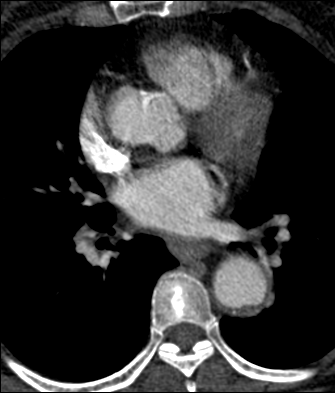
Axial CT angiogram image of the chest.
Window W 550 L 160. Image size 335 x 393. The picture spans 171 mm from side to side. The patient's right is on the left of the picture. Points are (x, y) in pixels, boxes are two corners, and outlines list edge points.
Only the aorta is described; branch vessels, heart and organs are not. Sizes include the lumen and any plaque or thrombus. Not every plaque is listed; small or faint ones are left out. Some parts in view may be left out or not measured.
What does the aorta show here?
Descending aorta: outline (237, 258) (243, 258) (261, 267) (270, 282) (268, 298) (255, 313) (248, 316) (237, 316) (226, 311) (216, 301) (214, 295) (216, 273) (225, 262)
- finding: not aneurysmal, dissected or narrowed
- size: diameter about 29 mm
- patent lumen: outline (237, 258) (243, 258) (256, 265) (265, 280) (264, 296) (256, 304) (232, 307) (223, 304) (216, 296) (214, 283) (216, 273) (225, 262), about 250 HU
- non-calcified plaque or thrombus: (228, 309), on the right posterior side; outline (264, 273) (270, 282) (269, 296) (264, 304) (251, 315) (235, 315) (235, 308) (262, 302) (266, 291), along the left posterior wall